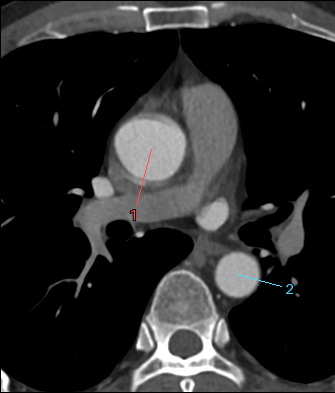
Axial CT angiography image of the chest.
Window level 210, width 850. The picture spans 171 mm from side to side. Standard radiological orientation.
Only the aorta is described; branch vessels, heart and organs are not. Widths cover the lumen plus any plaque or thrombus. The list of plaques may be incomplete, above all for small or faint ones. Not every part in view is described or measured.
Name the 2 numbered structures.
1. Contrast-filled lumen of the ascending aorta.
2. Contrast-filled lumen of the descending aorta.
Borderline calibre of the ascending aorta.